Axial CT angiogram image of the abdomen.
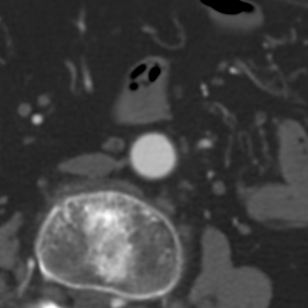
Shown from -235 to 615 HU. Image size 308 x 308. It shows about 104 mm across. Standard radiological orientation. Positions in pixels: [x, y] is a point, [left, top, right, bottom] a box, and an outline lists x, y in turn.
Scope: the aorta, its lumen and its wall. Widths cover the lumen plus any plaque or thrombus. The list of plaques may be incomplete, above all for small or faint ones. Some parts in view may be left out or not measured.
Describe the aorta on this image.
Abdominal aorta [131, 133, 174, 176]: not aneurysmal, dissected or narrowed, measuring 15 by 15 mm.